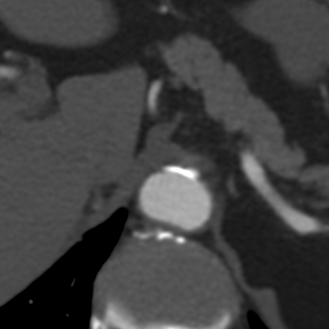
CT angiography of the aorta, axial slice.
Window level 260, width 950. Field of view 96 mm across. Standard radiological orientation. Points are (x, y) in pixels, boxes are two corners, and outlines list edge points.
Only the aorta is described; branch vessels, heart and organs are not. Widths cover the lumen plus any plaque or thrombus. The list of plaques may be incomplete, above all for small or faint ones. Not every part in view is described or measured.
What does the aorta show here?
Aorta: (137, 164)-(216, 230)
- finding: single lumen, without aneurysm or stenosis
- size: 24 x 19 mm
- lumen: (175, 200), near 410 HU
- calcified plaque: (185, 172), along the anterior wall